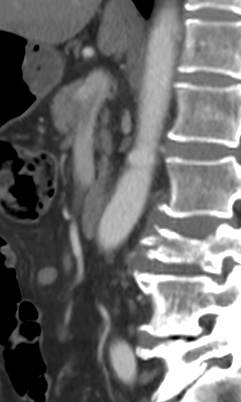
CT angiography of the abdomen, sagittal view.
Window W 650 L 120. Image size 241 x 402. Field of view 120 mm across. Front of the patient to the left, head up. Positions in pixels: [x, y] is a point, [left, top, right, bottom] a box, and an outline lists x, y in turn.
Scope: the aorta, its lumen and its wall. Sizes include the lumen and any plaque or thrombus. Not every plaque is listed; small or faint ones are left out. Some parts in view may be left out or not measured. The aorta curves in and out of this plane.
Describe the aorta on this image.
Aorta from the diaphragm to the abdominal part outline [164, 12, 172, 13, 175, 39, 180, 44, 172, 45, 165, 109, 156, 130, 144, 201, 125, 236, 115, 244, 105, 246, 99, 233, 101, 220, 128, 170, 130, 155, 137, 148, 132, 145, 140, 140, 149, 45]: not aneurysmal, dissected or narrowed, cut off-center by this plane.